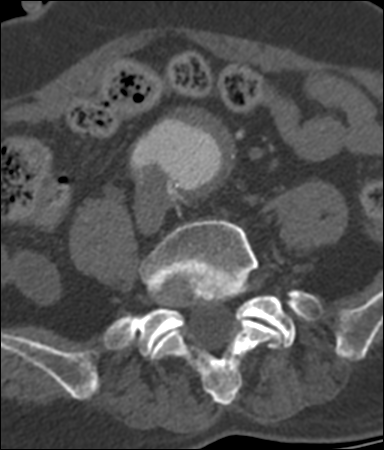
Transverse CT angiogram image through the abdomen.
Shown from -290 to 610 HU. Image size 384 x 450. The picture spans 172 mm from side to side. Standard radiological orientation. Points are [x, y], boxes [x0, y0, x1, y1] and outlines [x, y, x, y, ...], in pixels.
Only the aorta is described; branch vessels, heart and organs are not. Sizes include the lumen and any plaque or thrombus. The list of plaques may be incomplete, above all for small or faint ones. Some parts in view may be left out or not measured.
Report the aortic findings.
Abdominal aorta [132, 107, 233, 194]: aneurysmal, about 41 mm across. Contrast-filled lumen: outline [164, 120, 179, 120, 193, 128, 197, 126, 215, 140, 221, 152, 221, 164, 216, 174, 207, 182, 195, 188, 184, 189, 180, 186, 179, 179, 172, 180, 156, 162, 140, 168, 132, 165, 132, 155, 140, 139]. Non-calcified wall material: outline [161, 173, 166, 173, 185, 194, 171, 189, 162, 179], on the right posterior side; outline [178, 107, 196, 107, 206, 111, 224, 126, 230, 138, 233, 146, 233, 165, 225, 181, 212, 191, 189, 194, 190, 190, 207, 183, 218, 174, 222, 164, 222, 152, 216, 140, 201, 126, 192, 126, 179, 119, 164, 118, 168, 111], along the left anterior wall.